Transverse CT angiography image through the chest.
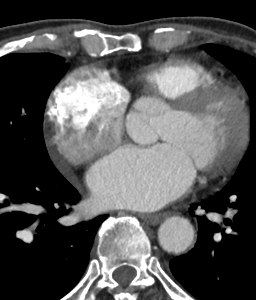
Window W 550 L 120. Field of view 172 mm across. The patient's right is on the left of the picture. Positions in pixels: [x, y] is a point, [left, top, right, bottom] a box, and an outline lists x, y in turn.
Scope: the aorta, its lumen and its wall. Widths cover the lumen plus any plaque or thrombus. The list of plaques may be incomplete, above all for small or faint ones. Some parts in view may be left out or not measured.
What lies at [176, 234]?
Patent lumen of the descending aorta.
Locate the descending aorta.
Outline [176, 216, 188, 219, 193, 224, 196, 232, 193, 244, 188, 249, 180, 252, 168, 250, 160, 241, 161, 226, 168, 219].
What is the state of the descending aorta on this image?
No aneurysm, dissection or stenosis.
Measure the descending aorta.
About 25 mm across.
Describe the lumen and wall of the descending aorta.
Patent lumen: near 230 HU.